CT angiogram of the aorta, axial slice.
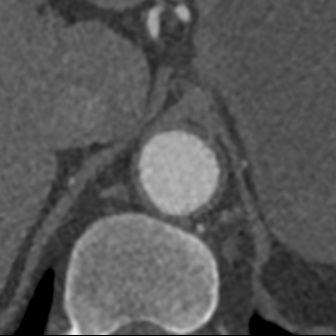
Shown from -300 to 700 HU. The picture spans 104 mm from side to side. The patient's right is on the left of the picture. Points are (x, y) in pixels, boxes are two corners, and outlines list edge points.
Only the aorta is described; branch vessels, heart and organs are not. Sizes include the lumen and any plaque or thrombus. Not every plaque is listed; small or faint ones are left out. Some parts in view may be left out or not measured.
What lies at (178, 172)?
Contrast-filled lumen of the aorta.
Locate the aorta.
(135, 127)-(227, 214).
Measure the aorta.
Diameter about 28 mm.
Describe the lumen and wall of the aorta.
Contrast-filled lumen: outline (166, 131) (191, 133) (214, 154) (218, 166) (218, 179) (209, 199) (185, 214) (163, 212) (148, 197) (139, 179) (144, 146) (157, 133), near 360 HU. Non-calcified wall material: (223, 172), along the left wall, about 40 HU.
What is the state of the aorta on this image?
No aneurysm, dissection or stenosis.